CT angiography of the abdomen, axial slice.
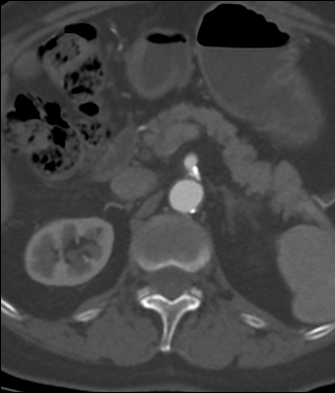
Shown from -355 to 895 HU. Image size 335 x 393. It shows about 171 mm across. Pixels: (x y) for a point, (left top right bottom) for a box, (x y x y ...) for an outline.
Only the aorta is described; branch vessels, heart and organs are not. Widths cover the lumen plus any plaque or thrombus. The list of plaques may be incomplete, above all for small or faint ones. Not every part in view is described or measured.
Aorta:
Abdominal aorta outline (190 168 197 168 201 173 202 198 192 213 184 214 172 206 169 194 179 177): single lumen, without aneurysm or stenosis, short axis about 16 mm (oblique cut). Lumen: (186 195). Wall calcification: (192 210), along the posterior wall; (195 169), on the anterior side.
Impression:
No aneurysm, dissection or stenosis here. Atherosclerosis, with calcified plaque.